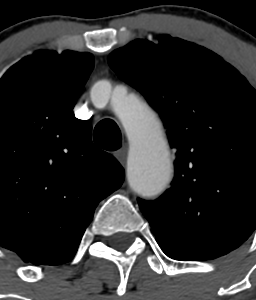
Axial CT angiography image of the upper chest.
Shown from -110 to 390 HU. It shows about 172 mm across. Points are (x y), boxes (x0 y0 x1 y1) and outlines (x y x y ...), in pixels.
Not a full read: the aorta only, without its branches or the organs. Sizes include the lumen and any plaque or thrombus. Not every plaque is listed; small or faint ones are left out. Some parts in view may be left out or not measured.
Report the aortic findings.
Aortic arch outline (132 98 137 98 144 103 154 114 160 125 167 152 169 164 167 180 156 193 149 195 138 192 130 184 128 178 130 141 121 119 112 108 114 102 125 101): single lumen, without aneurysm or stenosis, seen along its length, about 28 mm in width.